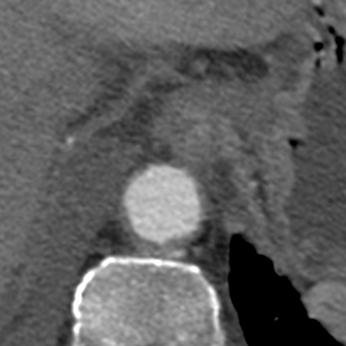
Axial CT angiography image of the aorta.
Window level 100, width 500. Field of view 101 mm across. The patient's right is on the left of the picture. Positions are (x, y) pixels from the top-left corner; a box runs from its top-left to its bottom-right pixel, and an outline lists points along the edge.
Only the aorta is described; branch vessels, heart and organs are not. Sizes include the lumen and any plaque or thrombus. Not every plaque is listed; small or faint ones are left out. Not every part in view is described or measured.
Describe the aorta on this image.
Aorta: outline (152, 164) (183, 166) (199, 180) (206, 194) (204, 224) (189, 241) (175, 248) (145, 245) (129, 231) (122, 217) (124, 187) (139, 170)
- finding: single lumen, without aneurysm or stenosis
- size: about 25 mm across
- contrast-filled lumen: outline (153, 166) (180, 170) (190, 178) (197, 196) (195, 228) (160, 242) (136, 231) (127, 206) (129, 187)
- non-calcified plaque or thrombus: outline (190, 232) (193, 237) (175, 248) (153, 248) (143, 243) (146, 238) (160, 244) (173, 235), on the posterior side; outline (195, 178) (206, 194) (206, 217) (200, 228) (196, 227) (200, 210) (192, 181), along the left wall